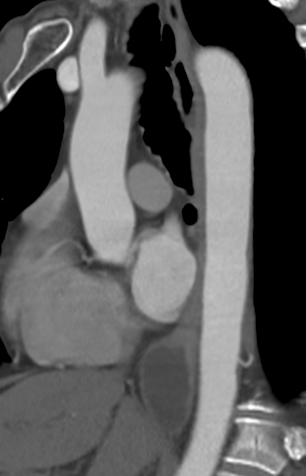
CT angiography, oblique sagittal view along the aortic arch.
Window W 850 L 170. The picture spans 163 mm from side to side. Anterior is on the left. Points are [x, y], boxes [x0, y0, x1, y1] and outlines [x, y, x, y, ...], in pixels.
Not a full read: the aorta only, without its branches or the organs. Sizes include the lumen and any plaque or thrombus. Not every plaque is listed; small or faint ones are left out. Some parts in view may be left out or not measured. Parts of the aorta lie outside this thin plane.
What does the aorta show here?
Ascending aorta [71, 75, 133, 238]: not aneurysmal, dissected or narrowed, greatest width here about 28 mm.
Aorta from the descending thoracic part to the diaphragm outline [212, 51, 223, 54, 234, 63, 244, 80, 248, 97, 249, 185, 244, 294, 233, 371, 233, 397, 214, 463, 209, 475, 179, 475, 197, 432, 203, 386, 204, 292, 208, 261, 208, 108, 197, 61, 201, 54]: no aneurysm, dissection or stenosis, up to about 23 mm wide on this picture.